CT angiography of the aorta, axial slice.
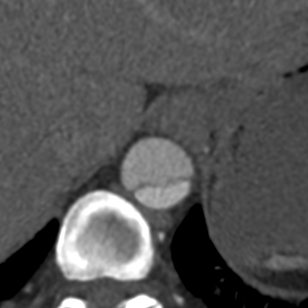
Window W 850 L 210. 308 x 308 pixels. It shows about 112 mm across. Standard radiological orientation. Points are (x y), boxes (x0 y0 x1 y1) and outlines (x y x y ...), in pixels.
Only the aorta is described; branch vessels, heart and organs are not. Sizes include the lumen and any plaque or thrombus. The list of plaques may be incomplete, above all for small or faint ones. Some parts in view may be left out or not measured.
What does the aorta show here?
[{"segment": "aorta", "location": "outline (147 140 166 140 190 161 188 192 167 207 149 207 141 203 123 181 123 166 128 153 139 142)", "finding": "dissection", "size": "about 25 mm across", "true lumen": "(163 195), on the posterior side, near 330 HU", "false lumen": "(153 161), on the anterior side, near 250 HU"}]